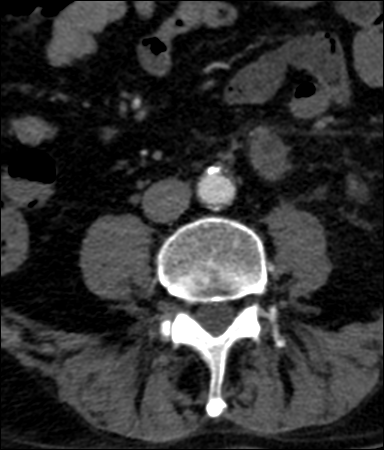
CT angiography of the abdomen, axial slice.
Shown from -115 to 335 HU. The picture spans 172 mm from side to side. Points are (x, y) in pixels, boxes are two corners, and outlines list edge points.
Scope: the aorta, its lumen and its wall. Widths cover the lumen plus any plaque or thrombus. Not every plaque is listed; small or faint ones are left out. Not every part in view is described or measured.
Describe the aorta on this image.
[{"segment": "abdominal aorta", "location": "(197, 167)-(233, 209)", "finding": "single lumen, without aneurysm or stenosis", "size": "measuring 19 by 16 mm", "contrast-filled lumen": "(213, 192)", "wall calcification": "(210, 171), along the anterior wall"}]